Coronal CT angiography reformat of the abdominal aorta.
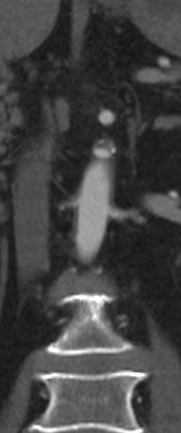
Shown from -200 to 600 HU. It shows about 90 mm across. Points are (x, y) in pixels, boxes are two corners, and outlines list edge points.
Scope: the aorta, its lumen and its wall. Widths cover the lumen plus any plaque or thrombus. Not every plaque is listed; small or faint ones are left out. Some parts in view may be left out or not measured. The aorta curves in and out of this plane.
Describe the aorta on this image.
Abdominal aorta outline (96, 163) (113, 163) (112, 177) (115, 179) (112, 192) (115, 194) (112, 196) (113, 205) (104, 218) (103, 234) (95, 249) (92, 252) (81, 252) (73, 232) (74, 216) (80, 214) (76, 203) (82, 195) (85, 178): no aneurysm, dissection or stenosis, up to about 16 mm wide on this picture. Non-calcified plaque or thrombus: (107, 167).